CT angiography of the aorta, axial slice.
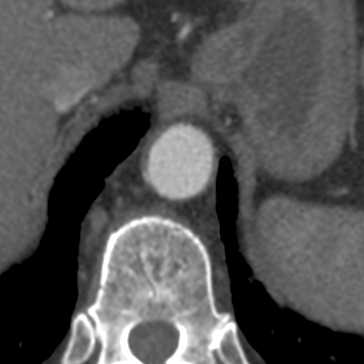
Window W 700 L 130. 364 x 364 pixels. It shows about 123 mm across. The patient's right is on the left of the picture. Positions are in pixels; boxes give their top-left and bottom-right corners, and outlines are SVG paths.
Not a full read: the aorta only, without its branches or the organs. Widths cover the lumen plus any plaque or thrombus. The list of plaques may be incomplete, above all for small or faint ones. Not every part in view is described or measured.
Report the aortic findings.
Aorta: x1=141 y1=125 x2=211 y2=198
- finding: no aneurysm, dissection or stenosis
- size: about 25 mm across
- lumen: about 270 HU
- non-calcified wall material: outline M159 127H163L164 132L152 145L148 171L143 172V143Z, on the right anterior side